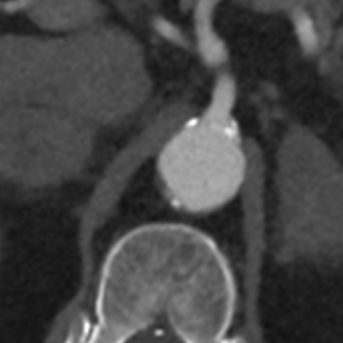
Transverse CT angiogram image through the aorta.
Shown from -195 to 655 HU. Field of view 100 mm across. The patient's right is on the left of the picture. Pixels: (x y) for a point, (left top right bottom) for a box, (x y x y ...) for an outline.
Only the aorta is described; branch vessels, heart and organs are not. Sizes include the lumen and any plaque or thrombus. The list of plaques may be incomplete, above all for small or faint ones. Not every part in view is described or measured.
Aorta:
Aorta (160 114 244 209): mildly dilated, measuring 28 by 23 mm. Lumen: near 350 HU. Calcified plaque: (192 122), on the anterior side; (228 131), on the left anterior side.
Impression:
Mild dilatation of the aorta. Atherosclerosis, with aortic wall calcification.